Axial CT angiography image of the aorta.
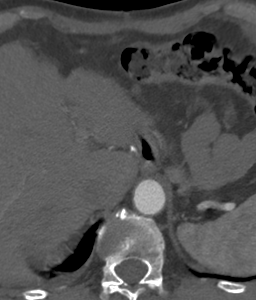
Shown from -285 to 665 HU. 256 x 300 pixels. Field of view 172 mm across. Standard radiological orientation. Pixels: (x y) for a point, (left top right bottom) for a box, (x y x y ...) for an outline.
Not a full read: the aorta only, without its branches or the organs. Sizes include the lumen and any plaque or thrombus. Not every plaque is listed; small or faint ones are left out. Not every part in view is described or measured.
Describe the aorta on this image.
Aorta: (134 180 164 214)
- finding: no aneurysm, dissection or stenosis
- size: measuring 24 by 21 mm